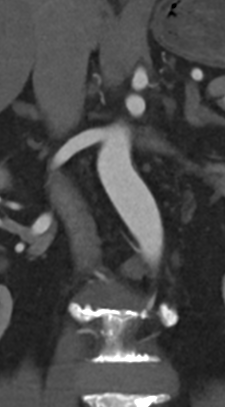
Coronal CT angiography reformat of the abdominal aorta.
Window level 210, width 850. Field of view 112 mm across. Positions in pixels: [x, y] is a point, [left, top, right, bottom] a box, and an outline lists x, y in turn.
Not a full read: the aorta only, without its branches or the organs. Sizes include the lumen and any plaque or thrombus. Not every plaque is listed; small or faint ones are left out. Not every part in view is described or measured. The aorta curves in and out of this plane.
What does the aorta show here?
Abdominal aorta outline [108, 128, 124, 130, 127, 136, 130, 166, 154, 201, 160, 225, 159, 253, 156, 257, 148, 257, 145, 253, 141, 242, 124, 220, 101, 180, 98, 164, 105, 141, 98, 139, 98, 133]: no aneurysm, dissection or stenosis, up to about 17 mm wide on this picture.